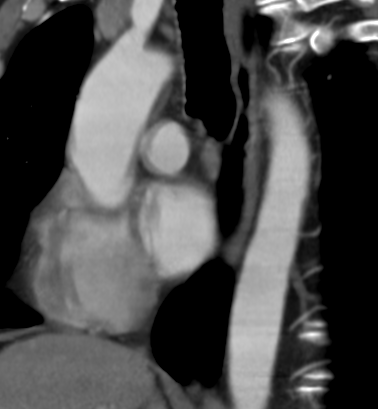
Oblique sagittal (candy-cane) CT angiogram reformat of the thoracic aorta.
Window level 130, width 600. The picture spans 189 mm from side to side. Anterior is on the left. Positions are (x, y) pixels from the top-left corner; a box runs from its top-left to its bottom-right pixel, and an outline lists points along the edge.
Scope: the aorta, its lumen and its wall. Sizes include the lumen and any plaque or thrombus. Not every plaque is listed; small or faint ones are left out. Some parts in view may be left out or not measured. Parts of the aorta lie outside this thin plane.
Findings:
Aorta from the ascending part to the arch outline (128, 19) (151, 24) (145, 44) (170, 52) (176, 70) (159, 88) (143, 128) (143, 146) (131, 156) (127, 196) (115, 206) (104, 206) (89, 196) (71, 166) (71, 130) (76, 102) (98, 53) (108, 48) (121, 27) (128, 26): borderline in width in the ascending part, below aneurysm size; no dissection or stenosis, up to about 36 mm wide on this picture. Non-calcified wall material: (129, 23); (154, 48).
Descending aorta outline (271, 96) (272, 101) (274, 96) (275, 99) (277, 96) (287, 99) (299, 120) (308, 152) (308, 176) (295, 245) (287, 268) (264, 406) (236, 408) (229, 374) (230, 326) (246, 253) (257, 231) (267, 191) (274, 142) (271, 132) (274, 120) (268, 106): single lumen, without aneurysm or stenosis, up to about 24 mm wide on this picture.
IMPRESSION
Borderline calibre of the ascending aorta. Atherosclerosis, with non-calcified plaque or thrombus.